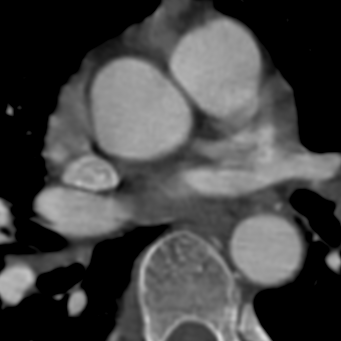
CT angiogram of the chest, axial slice.
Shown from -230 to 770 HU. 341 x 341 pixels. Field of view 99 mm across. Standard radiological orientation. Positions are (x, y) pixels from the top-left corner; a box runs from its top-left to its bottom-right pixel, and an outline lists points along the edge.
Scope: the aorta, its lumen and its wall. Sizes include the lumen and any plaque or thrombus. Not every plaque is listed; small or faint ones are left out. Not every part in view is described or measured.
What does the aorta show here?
Ascending aorta (94, 61)-(188, 159): no aneurysm, dissection or stenosis, diameter about 28 mm.
Descending aorta (230, 215)-(300, 283): unremarkable, 21 x 20 mm. Lumen: near 380 HU.